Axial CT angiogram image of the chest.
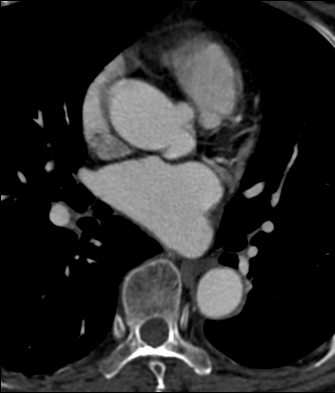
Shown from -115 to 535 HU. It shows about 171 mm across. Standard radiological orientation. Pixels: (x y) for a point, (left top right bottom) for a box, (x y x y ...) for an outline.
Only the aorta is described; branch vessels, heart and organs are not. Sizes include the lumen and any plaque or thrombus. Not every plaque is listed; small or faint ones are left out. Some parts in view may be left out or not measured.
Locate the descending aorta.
(198 270 241 315).
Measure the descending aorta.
Measuring 26 by 22 mm.
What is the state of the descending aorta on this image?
Not aneurysmal, dissected or narrowed.
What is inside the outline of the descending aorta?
Contrast-filled lumen: near 310 HU.